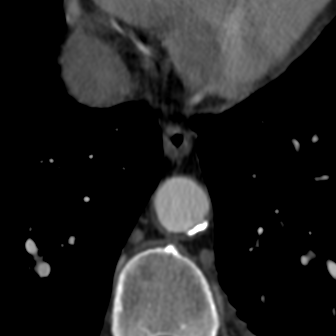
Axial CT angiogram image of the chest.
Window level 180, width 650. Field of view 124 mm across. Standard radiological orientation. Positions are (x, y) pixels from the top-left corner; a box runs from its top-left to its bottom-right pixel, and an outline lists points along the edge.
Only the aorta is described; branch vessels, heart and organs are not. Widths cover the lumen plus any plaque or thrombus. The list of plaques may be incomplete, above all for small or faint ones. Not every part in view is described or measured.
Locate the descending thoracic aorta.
Outline (173, 178) (193, 182) (212, 210) (208, 225) (182, 241) (169, 241) (160, 236) (147, 215) (147, 208) (158, 192).
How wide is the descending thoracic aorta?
Diameter about 23 mm.
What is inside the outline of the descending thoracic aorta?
Contrast-filled lumen: outline (173, 178) (193, 182) (206, 199) (203, 220) (192, 228) (169, 230) (158, 215) (158, 192), about 250 HU. Non-calcified plaque or thrombus: outline (152, 203) (161, 223) (169, 231) (184, 231) (186, 239) (169, 241) (156, 232) (147, 215) (147, 208), on the right posterior side; (208, 214), on the left side. Calcified plaque: (199, 227), along the left posterior wall.
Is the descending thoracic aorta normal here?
No aneurysm, dissection or stenosis.